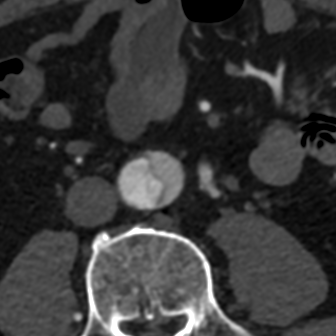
Axial CT angiogram image of the abdomen.
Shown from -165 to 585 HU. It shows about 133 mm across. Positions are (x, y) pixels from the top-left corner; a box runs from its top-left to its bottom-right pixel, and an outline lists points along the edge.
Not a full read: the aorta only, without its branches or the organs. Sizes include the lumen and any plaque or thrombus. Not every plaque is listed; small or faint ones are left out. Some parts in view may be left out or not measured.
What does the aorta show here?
Abdominal aorta: outline (151, 154) (166, 154) (173, 159) (180, 169) (182, 184) (170, 202) (156, 207) (137, 207) (123, 198) (120, 174) (129, 162)
- finding: dissection, with two lumens
- size: measuring 26 by 21 mm
- true lumen: (137, 182), along the right wall, about 330 HU
- false lumen: (170, 171), along the left wall, about 230 HU